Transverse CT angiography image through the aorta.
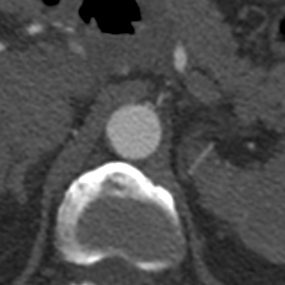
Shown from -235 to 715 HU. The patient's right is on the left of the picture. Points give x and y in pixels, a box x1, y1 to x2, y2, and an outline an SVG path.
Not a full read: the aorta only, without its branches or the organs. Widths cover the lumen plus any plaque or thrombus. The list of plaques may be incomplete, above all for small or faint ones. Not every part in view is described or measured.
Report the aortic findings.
[{"segment": "aorta", "location": "x1=107 y1=102 x2=159 y2=158", "finding": "not aneurysmal, dissected or narrowed"}]